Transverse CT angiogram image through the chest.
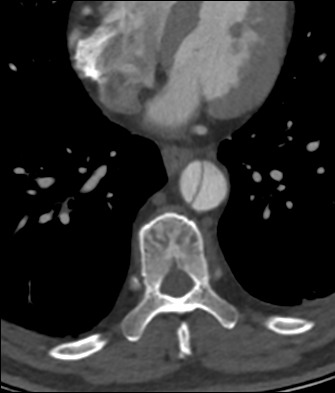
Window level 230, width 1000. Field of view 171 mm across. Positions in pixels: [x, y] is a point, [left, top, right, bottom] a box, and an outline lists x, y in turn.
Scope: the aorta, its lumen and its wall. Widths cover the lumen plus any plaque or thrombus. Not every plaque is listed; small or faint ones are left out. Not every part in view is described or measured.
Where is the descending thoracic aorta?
Outline [191, 161, 211, 162, 226, 180, 226, 195, 211, 209, 195, 210, 182, 197, 179, 190, 182, 170].
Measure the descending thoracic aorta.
About 25 mm across.
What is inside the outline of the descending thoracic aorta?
True lumen: outline [191, 161, 202, 161, 203, 172, 201, 174, 202, 182, 192, 199, 187, 202, 179, 190, 179, 179, 182, 170], along the right anterior wall, near 400 HU. False lumen: outline [205, 162, 214, 165, 223, 174, 226, 180, 226, 195, 211, 209, 195, 210, 190, 202, 203, 182, 202, 174], along the left posterior wall, near 410 HU.
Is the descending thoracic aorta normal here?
Dissection.